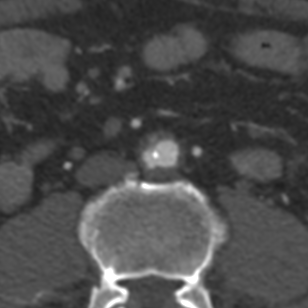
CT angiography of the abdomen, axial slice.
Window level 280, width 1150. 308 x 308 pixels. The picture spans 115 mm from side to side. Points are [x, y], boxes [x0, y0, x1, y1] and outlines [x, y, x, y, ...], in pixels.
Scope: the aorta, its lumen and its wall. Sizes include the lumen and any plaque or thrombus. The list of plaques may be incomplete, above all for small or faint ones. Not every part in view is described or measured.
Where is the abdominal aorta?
[140, 133, 182, 175].
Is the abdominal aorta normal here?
Wall thickening from plaque or thrombus, without a tight stenosis.
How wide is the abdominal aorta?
About 16 mm across.
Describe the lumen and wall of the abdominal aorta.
Patent lumen: outline [164, 140, 171, 140, 177, 146, 175, 164, 156, 164, 149, 168, 144, 157, 160, 160, 161, 153, 155, 145], taking 45% of the vessel's area, about 450 HU. Non-calcified plaque or thrombus: [158, 171], along the posterior wall; outline [158, 133, 168, 133, 172, 138, 158, 141, 145, 149, 145, 142], along the anterior wall.